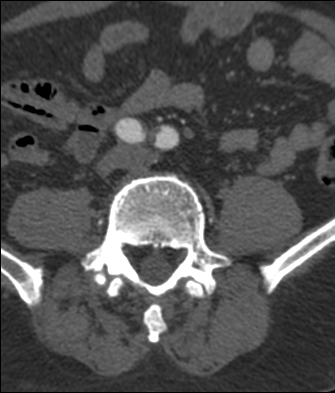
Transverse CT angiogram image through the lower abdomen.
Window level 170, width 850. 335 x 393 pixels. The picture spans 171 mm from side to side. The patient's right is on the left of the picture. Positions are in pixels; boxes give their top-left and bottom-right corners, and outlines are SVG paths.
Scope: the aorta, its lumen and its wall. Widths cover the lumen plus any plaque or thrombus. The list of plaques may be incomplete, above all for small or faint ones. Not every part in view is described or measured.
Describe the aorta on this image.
Left iliac artery: (x=165, y=136)
- finding: no dissection or stenosis seen